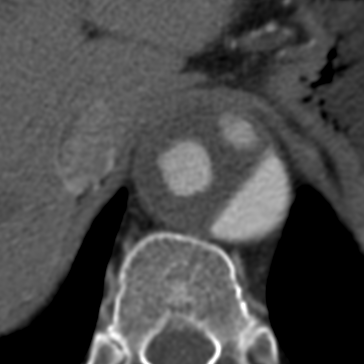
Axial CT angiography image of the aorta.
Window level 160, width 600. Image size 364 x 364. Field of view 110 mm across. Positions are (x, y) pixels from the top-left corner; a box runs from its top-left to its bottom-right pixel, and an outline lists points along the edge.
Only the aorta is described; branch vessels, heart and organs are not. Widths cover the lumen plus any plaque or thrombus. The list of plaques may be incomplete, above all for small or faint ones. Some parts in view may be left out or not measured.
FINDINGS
Aorta (138, 103)-(282, 237): dissected, with a true and a false lumen, diameter about 42 mm. True lumen: outline (271, 155) (282, 166) (282, 181) (266, 228) (248, 237) (215, 235) (214, 223), along the left posterior wall, near 250 HU. False lumen: (188, 167), on the right side, about 210 HU. Non-calcified plaque or thrombus: outline (201, 103) (223, 105) (243, 114) (247, 120) (236, 124) (234, 131) (226, 128) (228, 136) (248, 143) (247, 128) (253, 124) (262, 133) (270, 152) (244, 188) (228, 201) (213, 223) (210, 237) (181, 233) (161, 220) (149, 208) (138, 174) (140, 153) (149, 133) (168, 114).
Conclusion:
Dissection of the aorta.